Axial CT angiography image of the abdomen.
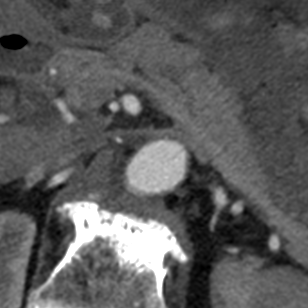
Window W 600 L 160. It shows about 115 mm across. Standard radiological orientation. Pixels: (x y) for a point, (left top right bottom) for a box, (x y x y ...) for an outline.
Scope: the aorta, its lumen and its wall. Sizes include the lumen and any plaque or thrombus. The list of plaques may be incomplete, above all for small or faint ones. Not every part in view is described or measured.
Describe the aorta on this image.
Abdominal aorta (126 139 186 194): single lumen, without aneurysm or stenosis, short axis about 19 mm (oblique cut).